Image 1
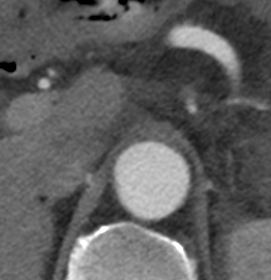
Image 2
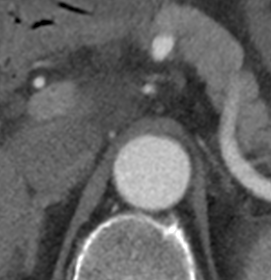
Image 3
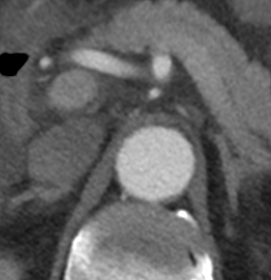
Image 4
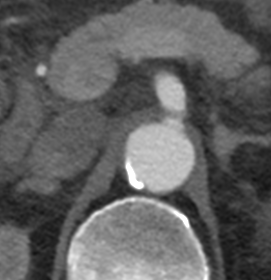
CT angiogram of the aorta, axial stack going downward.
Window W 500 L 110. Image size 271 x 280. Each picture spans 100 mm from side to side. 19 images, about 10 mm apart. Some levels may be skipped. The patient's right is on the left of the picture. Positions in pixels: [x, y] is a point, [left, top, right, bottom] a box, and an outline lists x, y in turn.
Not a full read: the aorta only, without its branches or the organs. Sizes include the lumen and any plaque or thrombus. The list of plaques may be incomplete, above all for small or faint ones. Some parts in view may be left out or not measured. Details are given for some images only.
Image 3. Aorta outline [147, 126, 175, 129, 191, 145, 193, 155, 193, 171, 188, 184, 177, 195, 157, 202, 149, 202, 129, 193, 118, 180, 116, 169, 116, 154, 122, 142]: mildly dilated, diameter about 29 mm.
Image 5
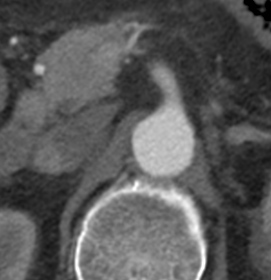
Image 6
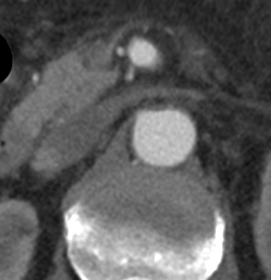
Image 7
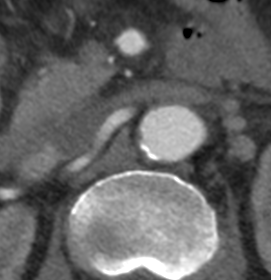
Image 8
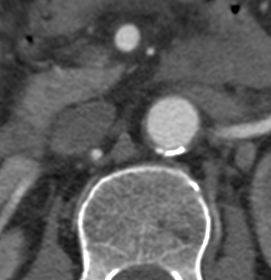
Image 8. Abdominal aorta outline [167, 97, 187, 100, 197, 111, 199, 122, 195, 142, 175, 157, 154, 153, 142, 137, 145, 112, 155, 102]: single lumen, without aneurysm or stenosis, diameter about 22 mm. Patent lumen: [172, 122]. Non-calcified wall material: [147, 141], along the right wall. Wall calcification: [180, 150], on the posterior side.
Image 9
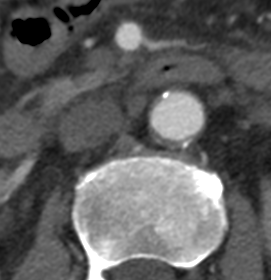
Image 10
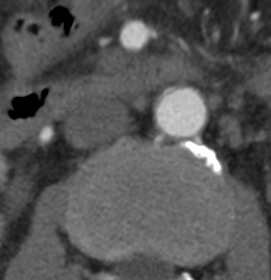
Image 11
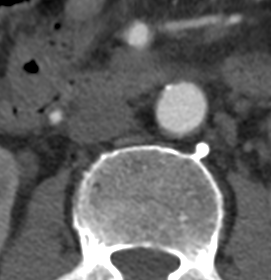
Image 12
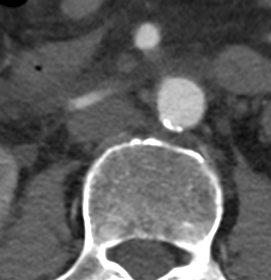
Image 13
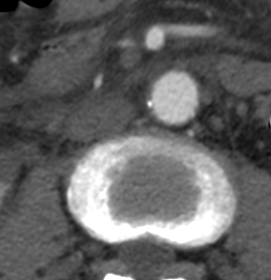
Image 13. Abdominal aorta outline [170, 69, 180, 69, 193, 75, 204, 93, 204, 101, 195, 117, 179, 126, 158, 121, 145, 106, 145, 94, 151, 80]: not aneurysmal, dissected or narrowed, 22 x 21 mm. Patent lumen: [174, 97]. Non-calcified wall material: [198, 106], on the left side. Wall calcification: [150, 103], on the right side.
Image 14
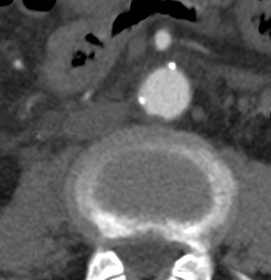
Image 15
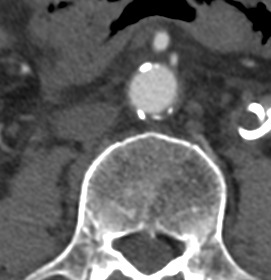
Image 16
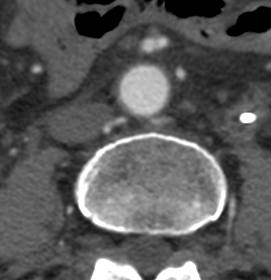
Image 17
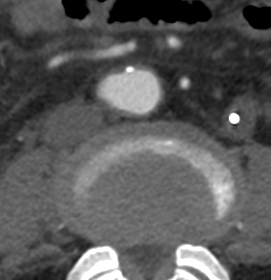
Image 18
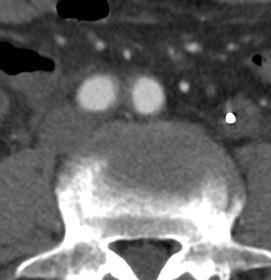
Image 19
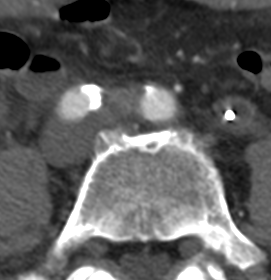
Image 16. Abdominal aorta outline [137, 60, 157, 62, 172, 77, 172, 98, 168, 108, 151, 119, 131, 117, 116, 102, 116, 78, 128, 64]: single lumen, without aneurysm or stenosis, diameter about 22 mm. Patent lumen: [144, 90].
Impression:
Mild dilatation of the aorta, seen from images 3 to 5. No dissection or stenosis on these images. Atherosclerosis, with calcified plaque and non-calcified plaque or thrombus.